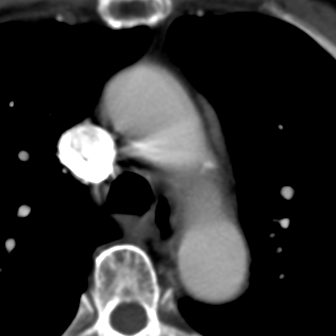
CT angiogram of the chest, axial slice.
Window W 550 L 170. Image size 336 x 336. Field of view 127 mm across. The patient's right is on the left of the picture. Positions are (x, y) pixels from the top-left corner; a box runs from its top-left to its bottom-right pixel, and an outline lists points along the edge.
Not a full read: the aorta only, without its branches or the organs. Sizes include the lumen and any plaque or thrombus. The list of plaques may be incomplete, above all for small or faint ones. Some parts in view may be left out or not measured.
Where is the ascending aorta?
(108, 66)-(218, 173).
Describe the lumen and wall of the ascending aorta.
Lumen: about 250 HU.
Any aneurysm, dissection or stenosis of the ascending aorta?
No aneurysm, dissection or stenosis.
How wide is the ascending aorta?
Cut lengthwise, about 24 mm wide.
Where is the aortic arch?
(178, 211)-(245, 298).
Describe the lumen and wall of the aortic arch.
Lumen: near 250 HU.
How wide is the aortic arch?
About 25 mm wide, cut at a slant.
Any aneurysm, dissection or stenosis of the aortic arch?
Single lumen, without aneurysm or stenosis.